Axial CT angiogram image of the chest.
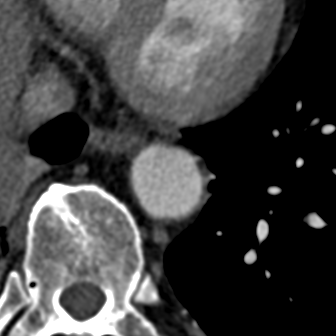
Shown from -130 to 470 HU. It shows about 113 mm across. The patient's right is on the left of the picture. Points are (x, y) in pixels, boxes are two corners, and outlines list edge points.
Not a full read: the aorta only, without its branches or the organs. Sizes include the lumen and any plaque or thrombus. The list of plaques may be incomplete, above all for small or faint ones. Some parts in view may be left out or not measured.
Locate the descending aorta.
(133, 148)-(199, 214).
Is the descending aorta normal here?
No aneurysm, dissection or stenosis.
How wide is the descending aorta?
About 23 mm across.
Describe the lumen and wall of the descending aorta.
Lumen: about 250 HU.